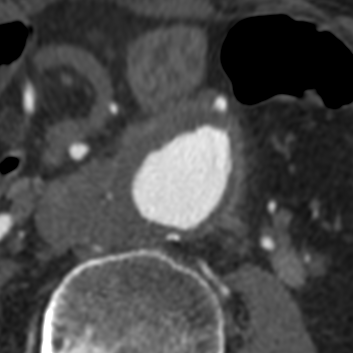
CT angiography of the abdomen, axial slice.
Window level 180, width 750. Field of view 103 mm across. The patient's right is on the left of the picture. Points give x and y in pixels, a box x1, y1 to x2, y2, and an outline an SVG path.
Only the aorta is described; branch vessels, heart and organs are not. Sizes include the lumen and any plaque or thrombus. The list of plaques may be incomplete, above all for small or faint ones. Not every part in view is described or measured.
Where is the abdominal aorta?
Outline M178 109L206 111L218 118L245 150V161L236 169L229 200L213 220L189 230L179 243L139 239L127 232L111 211L108 183L129 139L139 129Z.
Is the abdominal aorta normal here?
Aneurysmal.
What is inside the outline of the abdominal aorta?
Patent lumen: outline M198 126L219 129L228 140L229 170L222 195L204 218L188 227L144 216L131 194L134 171L171 136Z, near 440 HU. Non-calcified plaque or thrombus: (x=135, y=154), on the right side; (x=216, y=210), on the left side.
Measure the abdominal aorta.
43 x 34 mm.